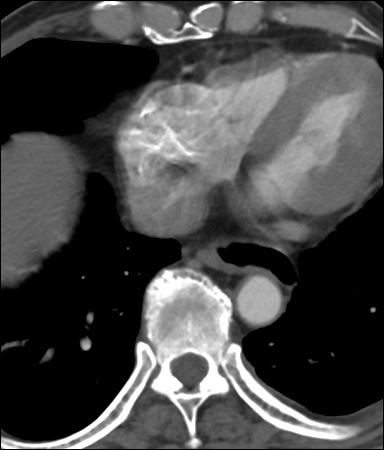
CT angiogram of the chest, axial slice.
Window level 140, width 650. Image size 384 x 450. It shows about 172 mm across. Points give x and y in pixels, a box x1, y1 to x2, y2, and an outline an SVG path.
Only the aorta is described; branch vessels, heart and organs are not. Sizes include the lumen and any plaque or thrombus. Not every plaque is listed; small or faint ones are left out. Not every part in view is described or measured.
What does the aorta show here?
Descending aorta x1=239 y1=278 x2=279 y2=321: not aneurysmal, dissected or narrowed, measuring 20 by 18 mm. Contrast-filled lumen: about 260 HU.